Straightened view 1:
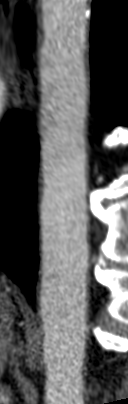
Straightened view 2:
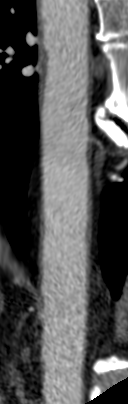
CT angiography: the aorta straightened along its center line, two perpendicular views.
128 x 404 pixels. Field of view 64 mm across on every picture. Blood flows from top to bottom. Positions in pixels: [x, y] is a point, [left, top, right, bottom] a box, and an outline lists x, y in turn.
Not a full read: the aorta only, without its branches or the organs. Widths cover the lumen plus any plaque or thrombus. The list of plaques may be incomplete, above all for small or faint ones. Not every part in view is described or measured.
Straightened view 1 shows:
Aorta from the descending thoracic part to the diaphragm: [41, 0, 88, 403]
- finding: not aneurysmal, dissected or narrowed
- size: greatest width here about 23 mm
- non-calcified plaque or thrombus: outline [85, 47, 87, 48, 88, 65, 86, 72, 83, 70, 81, 51]
- wall calcification: [87, 13]
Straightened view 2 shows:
Aorta from the descending thoracic part to the diaphragm: [38, 0, 88, 403]
- finding: not aneurysmal, dissected or narrowed
- size: greatest width here about 23 mm
- non-calcified plaque or thrombus: [41, 38]; [44, 54]
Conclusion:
No aneurysm, dissection or stenosis here. Atherosclerosis, with calcified plaque and non-calcified plaque or thrombus.